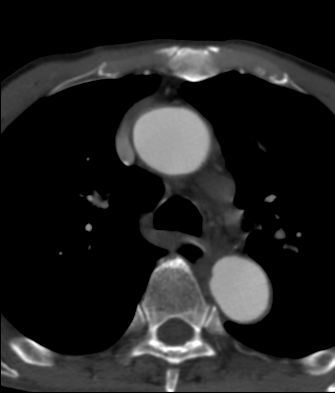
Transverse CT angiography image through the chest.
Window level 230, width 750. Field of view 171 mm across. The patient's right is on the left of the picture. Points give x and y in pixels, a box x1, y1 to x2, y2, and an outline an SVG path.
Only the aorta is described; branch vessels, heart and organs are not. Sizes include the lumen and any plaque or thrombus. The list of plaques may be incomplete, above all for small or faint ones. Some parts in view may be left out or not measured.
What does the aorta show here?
Ascending aorta x1=132 y1=107 x2=210 y2=175: slightly wide (borderline), with no dissection or stenosis, diameter about 38 mm.
Descending thoracic aorta x1=210 y1=255 x2=268 y2=321: wider than usual, diameter about 32 mm.